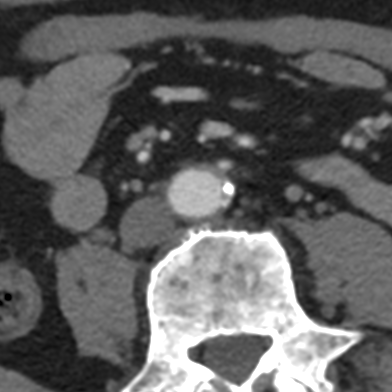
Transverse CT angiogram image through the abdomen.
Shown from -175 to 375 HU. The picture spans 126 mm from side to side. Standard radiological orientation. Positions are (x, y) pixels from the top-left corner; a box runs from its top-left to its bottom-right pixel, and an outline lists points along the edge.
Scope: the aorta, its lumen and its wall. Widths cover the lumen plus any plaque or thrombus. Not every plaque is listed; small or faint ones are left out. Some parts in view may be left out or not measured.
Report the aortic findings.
Abdominal aorta: (170, 162)-(234, 216)
- finding: single lumen, without aneurysm or stenosis
- size: measuring 20 by 17 mm
- contrast-filled lumen: (196, 193)
- non-calcified plaque or thrombus: (201, 167), along the anterior wall, near 80 HU
- calcified plaque: (228, 188), on the left side